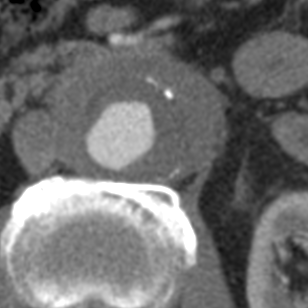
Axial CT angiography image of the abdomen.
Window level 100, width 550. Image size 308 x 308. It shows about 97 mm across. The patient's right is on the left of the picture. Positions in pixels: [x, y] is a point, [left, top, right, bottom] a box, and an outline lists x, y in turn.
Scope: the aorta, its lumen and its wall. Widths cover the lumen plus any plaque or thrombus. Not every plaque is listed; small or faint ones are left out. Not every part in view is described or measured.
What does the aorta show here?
Abdominal aorta [83, 80, 182, 181]: aneurysmal, 33 x 32 mm. Lumen: outline [123, 103, 144, 104, 148, 108, 152, 134, 150, 145, 139, 156, 113, 168, 101, 164, 88, 151, 88, 136, 109, 106], on the right side, near 230 HU. Non-calcified wall material: [164, 140], about 40 HU. Wall calcification: [168, 94], along the left anterior wall.